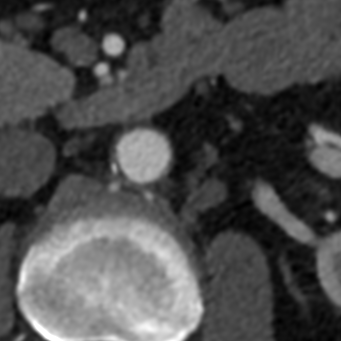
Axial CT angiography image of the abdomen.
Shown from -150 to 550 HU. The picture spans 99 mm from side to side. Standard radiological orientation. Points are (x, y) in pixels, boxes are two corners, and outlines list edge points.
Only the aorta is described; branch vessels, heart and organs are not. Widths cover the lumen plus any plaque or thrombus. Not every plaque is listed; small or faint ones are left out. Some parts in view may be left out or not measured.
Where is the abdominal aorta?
Outline (134, 131) (151, 131) (166, 143) (168, 160) (154, 179) (135, 181) (119, 167) (119, 143).
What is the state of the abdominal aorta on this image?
Not aneurysmal, dissected or narrowed.
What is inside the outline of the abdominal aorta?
Patent lumen: about 310 HU.
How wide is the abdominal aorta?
15 x 15 mm.